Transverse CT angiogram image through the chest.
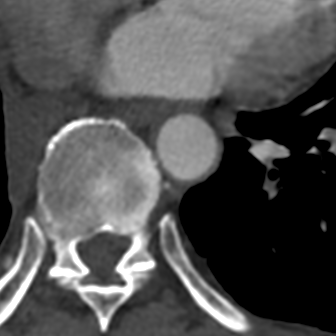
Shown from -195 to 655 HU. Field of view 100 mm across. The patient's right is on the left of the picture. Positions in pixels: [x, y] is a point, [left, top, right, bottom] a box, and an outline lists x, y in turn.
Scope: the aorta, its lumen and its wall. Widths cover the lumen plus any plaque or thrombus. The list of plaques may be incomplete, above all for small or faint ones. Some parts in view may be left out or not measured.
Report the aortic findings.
[{"segment": "descending thoracic aorta", "location": "[152, 115, 217, 180]", "finding": "no aneurysm, dissection or stenosis", "size": "21 x 18 mm"}]